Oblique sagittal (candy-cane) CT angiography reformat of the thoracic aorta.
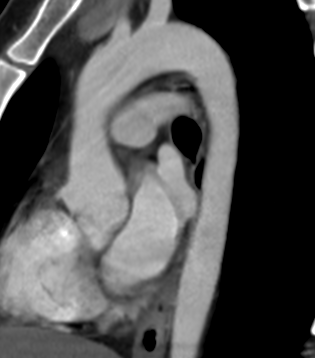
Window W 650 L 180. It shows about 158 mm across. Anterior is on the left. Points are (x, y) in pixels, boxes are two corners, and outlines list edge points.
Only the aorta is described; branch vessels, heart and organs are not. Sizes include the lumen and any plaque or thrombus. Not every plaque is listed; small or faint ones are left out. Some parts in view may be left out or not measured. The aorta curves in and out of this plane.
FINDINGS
Aorta from the ascending part to the descending thoracic part outline (153, 7) (168, 7) (169, 25) (187, 25) (215, 43) (229, 67) (236, 106) (226, 228) (193, 357) (172, 357) (172, 340) (213, 133) (196, 77) (184, 69) (156, 71) (109, 107) (102, 128) (125, 186) (124, 201) (67, 201) (59, 193) (70, 179) (82, 72) (122, 17) (136, 32): unremarkable, up to about 25 mm wide on this picture.
IMPRESSION
Normal aorta here.